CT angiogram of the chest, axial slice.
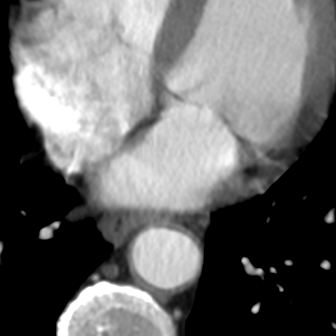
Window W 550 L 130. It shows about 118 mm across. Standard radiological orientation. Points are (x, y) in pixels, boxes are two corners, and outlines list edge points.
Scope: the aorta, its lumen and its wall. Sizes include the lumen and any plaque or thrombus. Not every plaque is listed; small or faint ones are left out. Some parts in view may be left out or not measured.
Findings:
Descending thoracic aorta (133, 224)-(202, 290): no aneurysm, dissection or stenosis, 25 x 24 mm.
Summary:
No aneurysm, dissection or stenosis here.